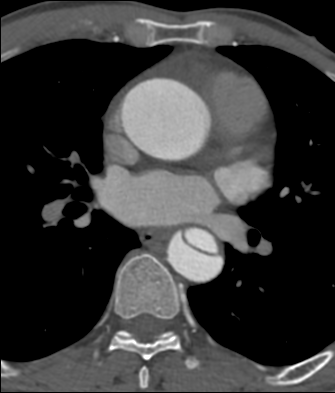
Axial CT angiography image of the chest.
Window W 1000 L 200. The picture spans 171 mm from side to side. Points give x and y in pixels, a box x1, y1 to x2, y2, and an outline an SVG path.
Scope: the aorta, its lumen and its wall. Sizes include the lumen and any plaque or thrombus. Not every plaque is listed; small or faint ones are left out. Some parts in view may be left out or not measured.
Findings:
Descending aorta outline M190 228L206 231L223 250L222 265L218 273L204 281H194L185 277L174 269L168 260L170 240L178 231Z: dissected, with a true and a false lumen, measuring 30 by 26 mm. True lumen: outline M190 228L206 231L214 239L216 251H204L190 244L185 237V230Z, along the anterior wall. False lumen: (x=192, y=264), on the right posterior side, near 480 HU. Non-calcified plaque or thrombus: (x=220, y=251), on the left side, about 80 HU.
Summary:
Dissection of the descending aorta.